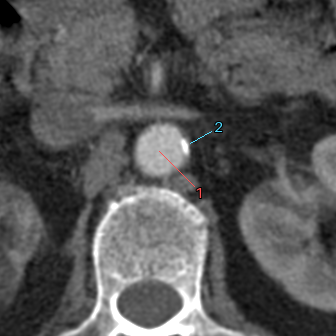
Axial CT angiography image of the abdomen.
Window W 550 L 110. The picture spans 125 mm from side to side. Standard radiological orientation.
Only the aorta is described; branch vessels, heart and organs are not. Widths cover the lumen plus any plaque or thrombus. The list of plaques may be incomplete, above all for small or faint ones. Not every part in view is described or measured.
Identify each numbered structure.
1. Patent lumen of the abdominal aorta.
2. Calcified plaque in the abdominal aorta.
No aneurysm, dissection or stenosis here. Calcified plaque.